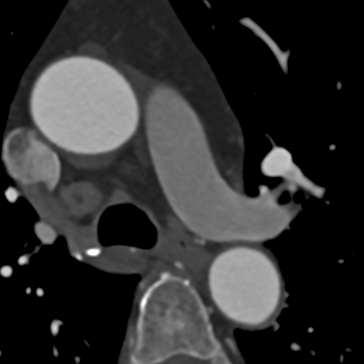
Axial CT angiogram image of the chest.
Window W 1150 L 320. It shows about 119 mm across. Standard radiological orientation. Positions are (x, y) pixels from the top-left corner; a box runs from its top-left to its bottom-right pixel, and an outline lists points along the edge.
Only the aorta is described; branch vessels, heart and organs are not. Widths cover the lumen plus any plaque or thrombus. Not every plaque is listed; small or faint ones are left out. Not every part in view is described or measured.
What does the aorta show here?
Ascending aorta (31, 58)-(137, 153): no aneurysm, dissection or stenosis, diameter about 33 mm.
Descending thoracic aorta (209, 250)-(278, 323): single lumen, without aneurysm or stenosis, about 22 mm wide, cut at a slant. Lumen: about 470 HU.